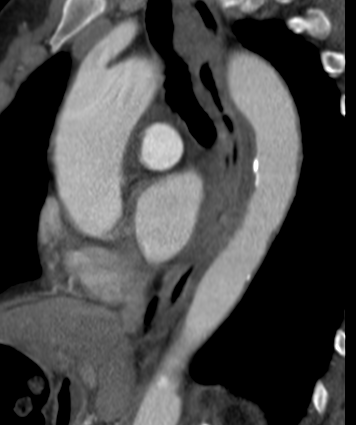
Oblique sagittal (candy-cane) CT angiogram reformat of the thoracic aorta.
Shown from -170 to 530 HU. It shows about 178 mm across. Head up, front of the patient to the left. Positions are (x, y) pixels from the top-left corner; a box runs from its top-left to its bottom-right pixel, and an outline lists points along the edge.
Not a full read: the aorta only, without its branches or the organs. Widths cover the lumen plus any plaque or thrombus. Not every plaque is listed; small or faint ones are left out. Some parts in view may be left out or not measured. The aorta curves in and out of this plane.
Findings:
Ascending aorta (56, 58)-(156, 229): borderline calibre; not dissected or narrowed, up to about 35 mm wide on this picture.
Aorta from the descending thoracic part to the diaphragm outline (236, 55) (263, 62) (287, 93) (297, 123) (293, 185) (250, 278) (215, 326) (171, 368) (175, 424) (134, 424) (146, 392) (185, 340) (188, 305) (242, 228) (256, 191) (256, 135) (247, 131) (252, 123) (229, 86): single lumen, without aneurysm or stenosis, greatest width here about 24 mm. Non-calcified wall material: (251, 129). Wall calcification: (255, 165).
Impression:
Borderline calibre of the ascending aorta. Atherosclerosis, with calcified and non-calcified wall material.